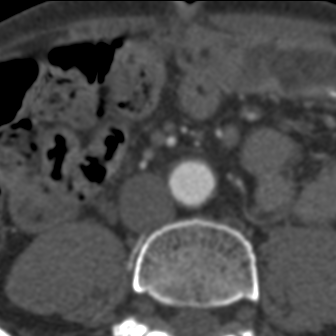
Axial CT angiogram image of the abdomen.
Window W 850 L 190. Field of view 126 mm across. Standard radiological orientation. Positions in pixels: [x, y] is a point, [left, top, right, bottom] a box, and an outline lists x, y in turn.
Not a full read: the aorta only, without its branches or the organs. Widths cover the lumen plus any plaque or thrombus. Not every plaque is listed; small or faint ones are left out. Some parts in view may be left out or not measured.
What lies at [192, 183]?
Patent lumen of the abdominal aorta.
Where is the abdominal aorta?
[170, 162, 212, 202].
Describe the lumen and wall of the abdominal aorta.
Patent lumen: near 340 HU.
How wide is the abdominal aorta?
Measuring 16 by 15 mm.
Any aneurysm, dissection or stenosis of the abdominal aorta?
Not aneurysmal, dissected or narrowed.